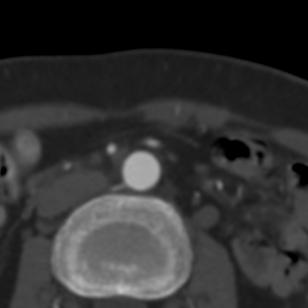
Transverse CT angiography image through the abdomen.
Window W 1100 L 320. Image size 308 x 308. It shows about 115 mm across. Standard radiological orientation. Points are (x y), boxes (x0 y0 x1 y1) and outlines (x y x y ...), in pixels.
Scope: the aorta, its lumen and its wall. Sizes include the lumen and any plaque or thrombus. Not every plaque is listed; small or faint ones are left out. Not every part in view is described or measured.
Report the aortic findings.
Abdominal aorta (123 151 159 190): unremarkable, about 14 mm across. Lumen: near 500 HU.